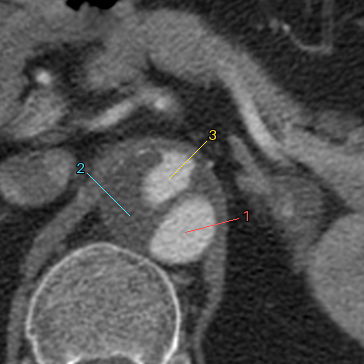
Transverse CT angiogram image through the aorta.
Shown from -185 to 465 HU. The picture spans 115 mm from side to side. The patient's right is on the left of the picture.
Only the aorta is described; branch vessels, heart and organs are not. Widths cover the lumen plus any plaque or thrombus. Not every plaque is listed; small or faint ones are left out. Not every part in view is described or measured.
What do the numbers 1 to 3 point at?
1. True lumen of the aorta.
2. Non-calcified wall material in the aorta.
3. False lumen of the aorta.
Dissection of the aorta.